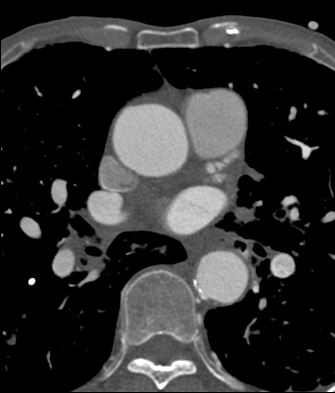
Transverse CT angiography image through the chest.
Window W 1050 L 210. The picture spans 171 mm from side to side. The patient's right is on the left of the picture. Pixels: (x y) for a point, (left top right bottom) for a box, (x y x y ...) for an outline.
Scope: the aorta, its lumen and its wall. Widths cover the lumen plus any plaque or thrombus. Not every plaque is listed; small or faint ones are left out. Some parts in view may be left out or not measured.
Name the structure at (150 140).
Patent lumen of the proximal ascending aorta.
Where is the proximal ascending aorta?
(113 103 188 176).
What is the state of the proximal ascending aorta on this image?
Borderline in width, below aneurysm size; no dissection or stenosis.
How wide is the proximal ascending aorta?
About 38 mm across.
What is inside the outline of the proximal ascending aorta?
Patent lumen: about 420 HU.
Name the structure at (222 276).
Patent lumen of the descending thoracic aorta.
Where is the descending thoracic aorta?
(193 250 247 303).
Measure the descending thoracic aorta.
Measuring 28 by 27 mm.
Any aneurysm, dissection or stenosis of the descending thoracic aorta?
No aneurysm, dissection or stenosis.
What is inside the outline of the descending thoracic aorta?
Patent lumen: about 430 HU. Calcified plaque: (195 282), on the right posterior side.